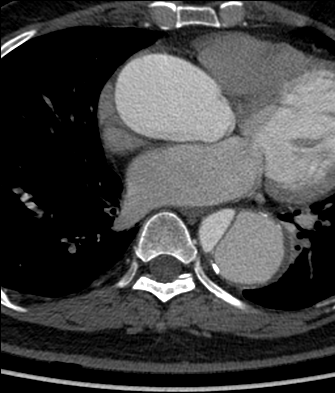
Transverse CT angiography image through the chest.
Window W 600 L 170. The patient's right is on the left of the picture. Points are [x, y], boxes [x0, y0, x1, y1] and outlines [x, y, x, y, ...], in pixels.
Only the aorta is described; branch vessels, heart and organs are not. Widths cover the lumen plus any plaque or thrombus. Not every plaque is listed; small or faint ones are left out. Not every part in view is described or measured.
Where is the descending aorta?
[198, 208, 283, 283].
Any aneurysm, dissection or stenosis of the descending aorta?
Dissected, with a true and a false lumen.
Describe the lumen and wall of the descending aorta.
True lumen: [218, 229], along the right anterior wall, about 290 HU. False lumen: outline [242, 210, 257, 212, 258, 215, 278, 224, 277, 228, 281, 228, 282, 231, 282, 260, 277, 270, 262, 283, 237, 283, 218, 274, 217, 263, 228, 245, 228, 237, 233, 231, 234, 221], on the left posterior side, near 220 HU. Calcified plaque: [215, 267], on the right posterior side.